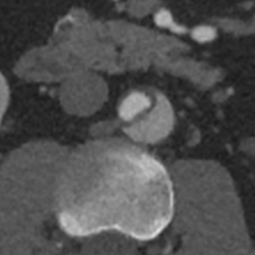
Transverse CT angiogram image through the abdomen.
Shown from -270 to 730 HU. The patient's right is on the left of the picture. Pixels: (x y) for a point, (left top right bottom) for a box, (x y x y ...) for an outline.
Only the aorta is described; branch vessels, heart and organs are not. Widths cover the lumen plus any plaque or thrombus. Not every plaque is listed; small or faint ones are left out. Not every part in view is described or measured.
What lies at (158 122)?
False lumen of the abdominal aorta.
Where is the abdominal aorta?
(120 93 172 140).
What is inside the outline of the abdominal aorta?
True lumen: (133 104), on the right anterior side. False lumen: (158 122), along the left posterior wall, near 250 HU.
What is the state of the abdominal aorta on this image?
Dissected, with a true and a false lumen.